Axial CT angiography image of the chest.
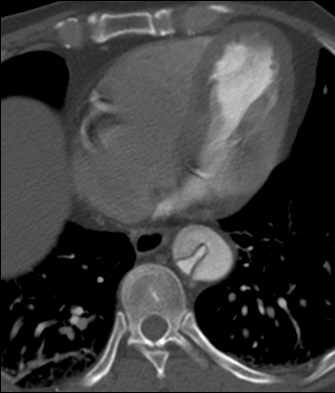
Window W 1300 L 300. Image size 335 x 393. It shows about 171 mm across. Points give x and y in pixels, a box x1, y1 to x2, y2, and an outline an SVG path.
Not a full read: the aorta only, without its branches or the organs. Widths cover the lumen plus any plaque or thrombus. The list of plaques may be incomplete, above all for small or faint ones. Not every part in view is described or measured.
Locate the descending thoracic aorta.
Outline M189 225H202L210 228L230 247L232 264L220 278L212 281L191 279L178 269L173 258V244L178 232Z.
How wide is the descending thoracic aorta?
32 x 27 mm.
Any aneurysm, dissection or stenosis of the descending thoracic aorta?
Dissection, with two lumens.
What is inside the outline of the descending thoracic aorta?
True lumen: (x=186, y=265), on the right posterior side, near 550 HU. False lumen: (x=216, y=262), nearly circumferential, near 460 HU.